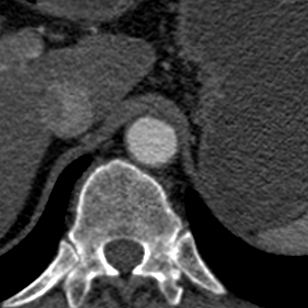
Transverse CT angiogram image through the aorta.
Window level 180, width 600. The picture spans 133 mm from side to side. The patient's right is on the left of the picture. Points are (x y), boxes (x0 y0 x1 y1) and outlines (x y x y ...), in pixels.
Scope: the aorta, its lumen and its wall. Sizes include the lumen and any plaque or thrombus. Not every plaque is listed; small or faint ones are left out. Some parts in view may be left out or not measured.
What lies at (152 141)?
Contrast-filled lumen of the aorta.
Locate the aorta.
(127 118 176 162).
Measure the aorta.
About 21 mm across.
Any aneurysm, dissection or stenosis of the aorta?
No aneurysm, dissection or stenosis.
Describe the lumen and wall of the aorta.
Contrast-filled lumen: near 260 HU.